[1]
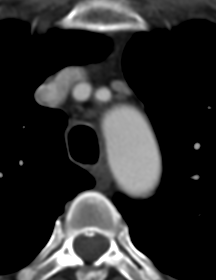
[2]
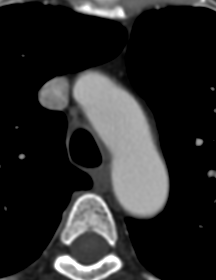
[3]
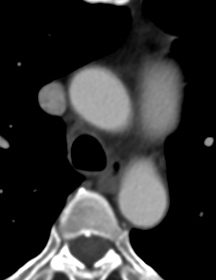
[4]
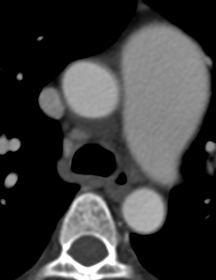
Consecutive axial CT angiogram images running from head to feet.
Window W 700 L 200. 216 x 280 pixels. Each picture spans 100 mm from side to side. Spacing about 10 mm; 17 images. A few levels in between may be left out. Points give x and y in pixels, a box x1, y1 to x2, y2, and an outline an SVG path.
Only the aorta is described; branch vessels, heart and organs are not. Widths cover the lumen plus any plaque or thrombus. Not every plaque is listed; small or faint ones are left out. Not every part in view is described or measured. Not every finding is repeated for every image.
Image 3. Ascending aorta outline M85 71H102L114 79L123 90L127 98V116L122 125L118 127L97 125L72 102L70 88L75 79Z: unremarkable, about 22 mm wide, cut at a slant. Descending aorta outline M140 163L149 166L165 196V206L160 216L150 224L134 223L121 208V192L125 178L131 169Z: normal, about 20 mm wide, cut at a slant.
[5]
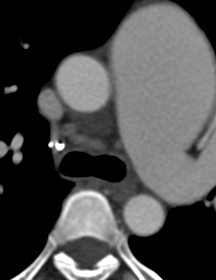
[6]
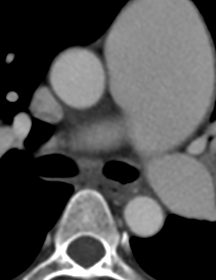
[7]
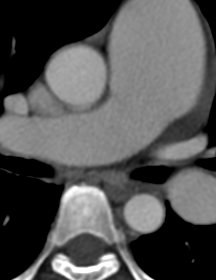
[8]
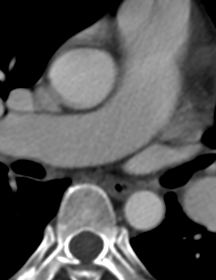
Image 6. Ascending aorta outline M78 52L91 55L101 68V87L98 94L85 104L69 103L57 92L53 83L56 63L63 56L75 55Z: unremarkable, 25 x 23 mm. Descending aorta outline M137 198L150 199L159 208L160 221L151 233H138L128 223V205Z: unremarkable, about 16 mm across.
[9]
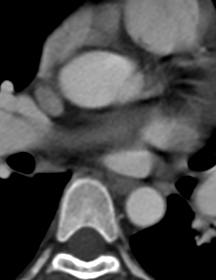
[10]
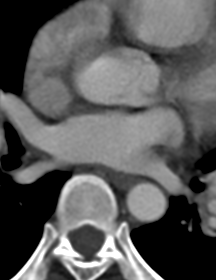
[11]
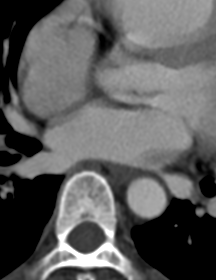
Image 10. Descending aorta outline M142 185H150L162 195L163 208L156 217H138L129 206L132 192Z: normal, measuring 16 by 16 mm.
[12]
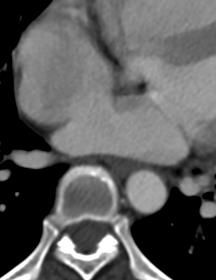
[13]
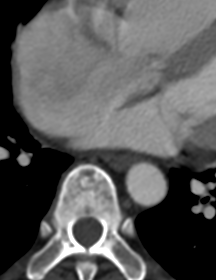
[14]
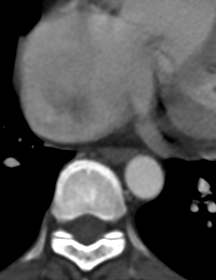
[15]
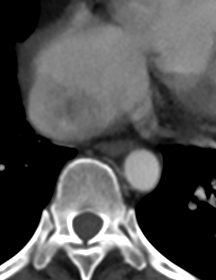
Image 15. Descending aorta outline M137 152H149L159 162V173L153 184L147 188L136 187L127 175L128 159Z: normal, measuring 18 by 15 mm.
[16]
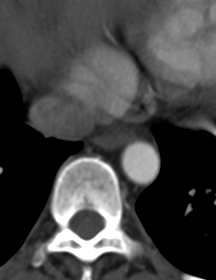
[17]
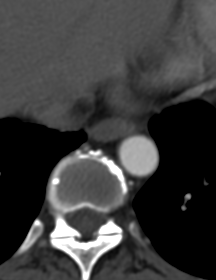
Image 16. Descending aorta outline M136 144L149 146L157 157L156 172L147 181L131 178L124 169L125 153Z: unremarkable, measuring 18 by 16 mm.
Summary:
Normal aorta on these images.